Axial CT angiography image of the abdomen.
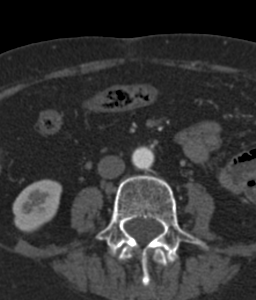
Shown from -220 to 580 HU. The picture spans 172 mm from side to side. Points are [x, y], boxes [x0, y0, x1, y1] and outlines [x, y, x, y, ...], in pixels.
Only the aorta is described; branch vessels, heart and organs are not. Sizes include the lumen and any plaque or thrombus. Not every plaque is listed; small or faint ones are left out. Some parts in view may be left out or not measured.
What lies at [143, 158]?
Patent lumen of the abdominal aorta.
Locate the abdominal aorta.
[132, 148, 153, 168].
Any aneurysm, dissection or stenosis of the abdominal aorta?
Single lumen, without aneurysm or stenosis.
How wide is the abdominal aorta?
Diameter about 14 mm.
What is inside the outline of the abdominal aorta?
Patent lumen: about 340 HU.